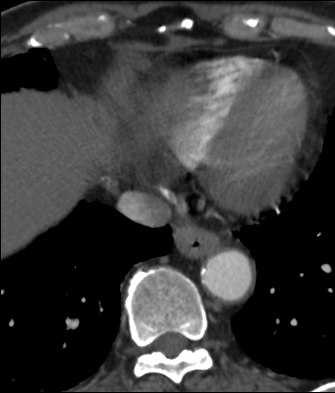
Axial CT angiography image of the chest.
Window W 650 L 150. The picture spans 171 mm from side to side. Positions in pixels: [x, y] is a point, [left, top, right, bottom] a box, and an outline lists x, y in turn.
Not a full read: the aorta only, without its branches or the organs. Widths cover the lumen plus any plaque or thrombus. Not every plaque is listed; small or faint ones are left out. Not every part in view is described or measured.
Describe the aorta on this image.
Descending thoracic aorta [200, 252, 251, 299]: not aneurysmal, dissected or narrowed, measuring 26 by 24 mm. Calcified plaque: [204, 270], along the right wall.